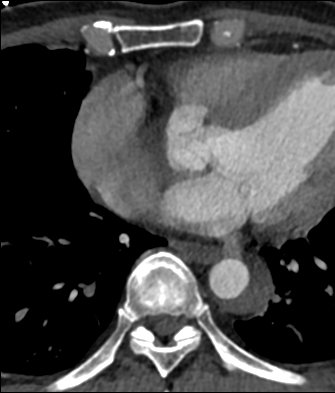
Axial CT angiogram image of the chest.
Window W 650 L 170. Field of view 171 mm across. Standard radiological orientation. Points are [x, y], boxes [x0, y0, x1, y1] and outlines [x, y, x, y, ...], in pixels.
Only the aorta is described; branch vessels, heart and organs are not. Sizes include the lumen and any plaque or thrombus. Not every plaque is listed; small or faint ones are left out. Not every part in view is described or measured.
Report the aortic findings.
Descending thoracic aorta: outline [240, 255, 253, 255, 258, 258, 268, 270, 270, 278, 268, 301, 259, 311, 249, 315, 240, 315, 230, 311, 210, 283, 211, 271, 216, 265, 224, 259, 236, 258]
- finding: non-enhancing wall thickening beside a narrowed lumen
- size: measuring 32 by 30 mm
- contrast-filled lumen: outline [229, 258, 237, 259, 245, 266, 248, 280, 236, 296, 222, 298, 211, 287, 211, 271, 221, 261], on the right anterior side, taking 40% of the vessel's area, about 290 HU
- wall thickening: outline [240, 255, 253, 255, 258, 258, 268, 270, 270, 278, 268, 301, 259, 311, 249, 315, 234, 313, 221, 301, 236, 297, 248, 284, 248, 269, 237, 258], along the left posterior wall